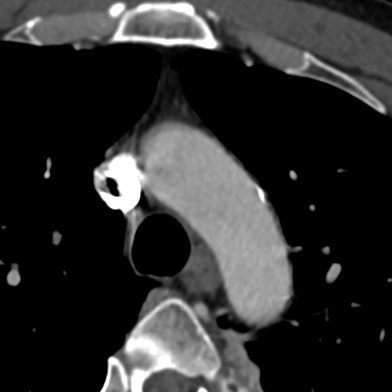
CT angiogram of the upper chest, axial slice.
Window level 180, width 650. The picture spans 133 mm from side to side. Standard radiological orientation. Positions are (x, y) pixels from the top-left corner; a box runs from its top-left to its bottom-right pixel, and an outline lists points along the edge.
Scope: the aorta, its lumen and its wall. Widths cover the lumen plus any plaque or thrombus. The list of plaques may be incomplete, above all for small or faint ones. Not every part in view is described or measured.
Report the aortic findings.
Aortic arch: outline (165, 128) (186, 128) (206, 136) (246, 175) (251, 175) (265, 187) (267, 211) (285, 245) (289, 271) (289, 296) (275, 314) (259, 318) (242, 316) (228, 296) (215, 251) (178, 210) (155, 195) (145, 169) (145, 146)
- finding: single lumen, without aneurysm or stenosis
- size: cut lengthwise, about 26 mm wide
- lumen: about 250 HU
- calcified plaque: (261, 194)